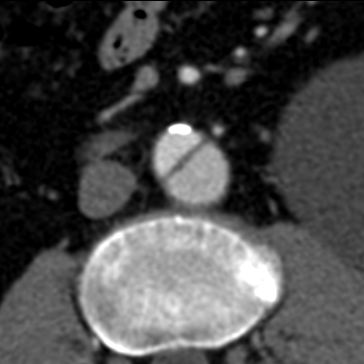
CT angiogram of the abdomen, axial slice.
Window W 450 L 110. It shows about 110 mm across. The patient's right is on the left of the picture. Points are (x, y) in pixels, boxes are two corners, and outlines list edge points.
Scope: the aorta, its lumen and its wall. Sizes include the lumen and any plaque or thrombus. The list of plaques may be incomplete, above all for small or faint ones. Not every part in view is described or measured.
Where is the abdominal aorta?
(154, 124)-(226, 206).
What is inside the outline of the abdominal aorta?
True lumen: (169, 151), along the right anterior wall. False lumen: outline (208, 145) (220, 154) (224, 163) (222, 191) (206, 201) (183, 201) (175, 190) (169, 189) (169, 179), on the left posterior side, about 170 HU. Non-calcified plaque or thrombus: (180, 165), on the right anterior side, near 60 HU. Calcified plaque: (179, 128), along the anterior wall.
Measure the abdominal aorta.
26 x 19 mm.
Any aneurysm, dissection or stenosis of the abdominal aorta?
Dissection, with two lumens.